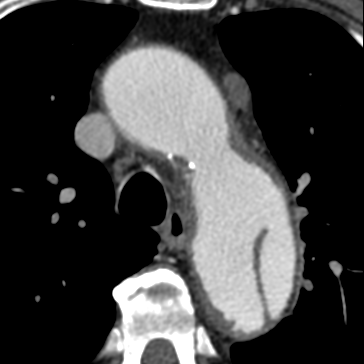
Transverse CT angiogram image through the upper chest.
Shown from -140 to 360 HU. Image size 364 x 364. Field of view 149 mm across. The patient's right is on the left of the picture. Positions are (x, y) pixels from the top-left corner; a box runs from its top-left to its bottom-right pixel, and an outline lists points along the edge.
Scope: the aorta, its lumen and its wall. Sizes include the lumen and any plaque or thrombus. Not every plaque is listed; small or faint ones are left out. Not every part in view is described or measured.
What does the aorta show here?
Aortic arch outline (149, 47) (172, 50) (204, 72) (223, 101) (228, 146) (268, 175) (283, 197) (294, 246) (292, 286) (279, 314) (251, 332) (231, 325) (198, 274) (193, 259) (198, 213) (187, 159) (132, 140) (110, 115) (103, 92) (108, 70) (123, 55): partly dissected, cut lengthwise, about 40 mm wide. False lumen: outline (284, 217) (291, 228) (294, 246) (293, 259) (287, 263) (287, 267) (293, 272) (288, 274) (292, 275) (289, 293) (276, 295) (278, 302) (285, 304) (276, 316) (274, 309) (280, 306) (269, 305) (262, 289) (261, 249) (268, 229), near 260 HU.